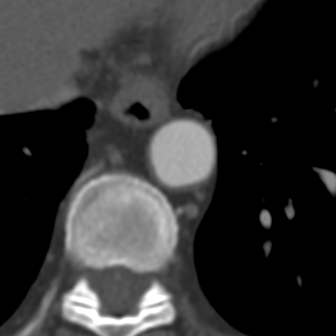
CT angiogram of the chest, axial slice.
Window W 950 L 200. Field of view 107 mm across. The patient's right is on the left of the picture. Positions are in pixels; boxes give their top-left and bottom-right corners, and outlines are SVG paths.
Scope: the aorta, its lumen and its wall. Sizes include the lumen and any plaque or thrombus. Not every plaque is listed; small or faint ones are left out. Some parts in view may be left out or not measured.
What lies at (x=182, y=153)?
Patent lumen of the descending aorta.
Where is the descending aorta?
x1=153 y1=121 x2=212 y2=183.
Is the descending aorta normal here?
Not aneurysmal, dissected or narrowed.
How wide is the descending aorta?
About 20 mm across.
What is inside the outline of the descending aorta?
Patent lumen: near 360 HU.